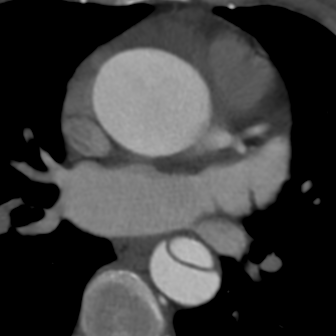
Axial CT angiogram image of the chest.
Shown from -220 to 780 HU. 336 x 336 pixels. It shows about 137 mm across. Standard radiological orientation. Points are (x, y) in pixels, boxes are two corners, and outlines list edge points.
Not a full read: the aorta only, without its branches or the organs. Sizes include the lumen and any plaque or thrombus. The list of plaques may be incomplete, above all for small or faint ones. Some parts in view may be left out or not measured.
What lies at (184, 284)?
False lumen of the descending thoracic aorta.
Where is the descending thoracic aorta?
(150, 238)-(218, 305).
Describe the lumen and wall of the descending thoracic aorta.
True lumen: outline (175, 238) (198, 241) (212, 258) (212, 266) (200, 267) (176, 258) (170, 250) (170, 243), along the anterior wall. False lumen: outline (161, 242) (164, 243) (164, 252) (177, 263) (217, 273) (218, 286) (210, 298) (187, 305) (170, 298) (157, 287) (150, 271) (150, 260), along the posterior wall, near 480 HU.
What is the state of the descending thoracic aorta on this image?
Dissection.
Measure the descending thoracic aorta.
Measuring 30 by 25 mm.